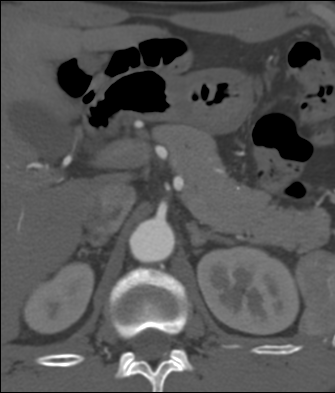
Transverse CT angiogram image through the aorta.
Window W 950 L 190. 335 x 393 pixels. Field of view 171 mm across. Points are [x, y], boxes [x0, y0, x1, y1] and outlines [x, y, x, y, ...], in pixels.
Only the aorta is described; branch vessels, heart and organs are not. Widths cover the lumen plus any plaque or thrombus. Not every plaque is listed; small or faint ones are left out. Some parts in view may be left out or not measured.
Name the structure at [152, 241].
Contrast-filled lumen of the aorta.
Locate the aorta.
Outline [155, 216, 161, 216, 171, 228, 173, 247, 161, 260, 142, 261, 132, 253, 130, 238, 143, 221, 150, 220].
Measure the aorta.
About 23 mm across.
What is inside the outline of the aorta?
Contrast-filled lumen: about 350 HU.
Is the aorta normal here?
Not aneurysmal, dissected or narrowed.